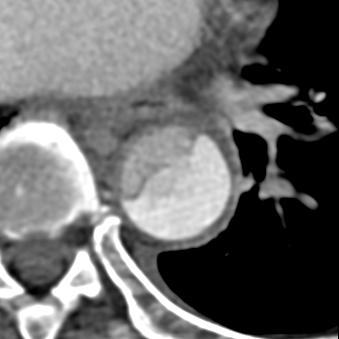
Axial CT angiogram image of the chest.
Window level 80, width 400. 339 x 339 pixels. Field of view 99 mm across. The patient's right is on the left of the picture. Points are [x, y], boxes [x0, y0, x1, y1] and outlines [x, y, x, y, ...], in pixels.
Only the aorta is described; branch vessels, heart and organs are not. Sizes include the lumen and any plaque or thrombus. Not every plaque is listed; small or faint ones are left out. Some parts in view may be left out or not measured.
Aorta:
Descending aorta [121, 127, 230, 241]: dissected, with a true and a false lumen, 33 x 32 mm. True lumen: [159, 147], along the right anterior wall. False lumen: outline [201, 134, 216, 143, 228, 167, 230, 192, 221, 212, 191, 238, 165, 241, 141, 231, 123, 210, 123, 198, 135, 198, 171, 157, 181, 150, 186, 152, 185, 146], about 210 HU.
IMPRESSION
Dissection of the descending aorta.